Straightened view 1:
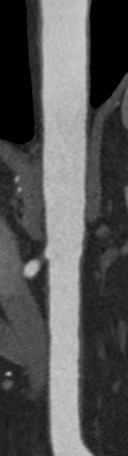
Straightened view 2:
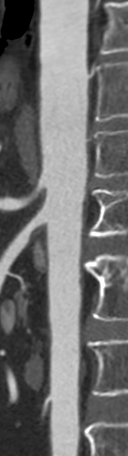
CT angiography: the aorta straightened along its center line, two perpendicular views.
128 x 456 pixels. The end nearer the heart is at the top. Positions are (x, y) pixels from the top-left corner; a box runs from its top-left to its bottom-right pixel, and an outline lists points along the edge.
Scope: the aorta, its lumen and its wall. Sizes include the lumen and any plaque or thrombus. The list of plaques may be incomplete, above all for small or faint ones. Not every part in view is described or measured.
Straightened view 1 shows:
Aorta from the descending thoracic part to the abdominal part (42, 0)-(90, 455): no aneurysm, dissection or stenosis.
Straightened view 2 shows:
Aorta from the descending thoracic part to the abdominal part (40, 0)-(87, 455): not aneurysmal, dissected or narrowed.
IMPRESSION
No aneurysm, dissection or stenosis here.